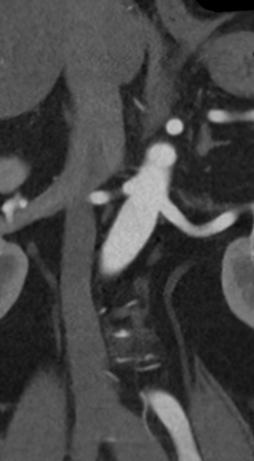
Coronal CT angiography reformat of the abdominal aorta.
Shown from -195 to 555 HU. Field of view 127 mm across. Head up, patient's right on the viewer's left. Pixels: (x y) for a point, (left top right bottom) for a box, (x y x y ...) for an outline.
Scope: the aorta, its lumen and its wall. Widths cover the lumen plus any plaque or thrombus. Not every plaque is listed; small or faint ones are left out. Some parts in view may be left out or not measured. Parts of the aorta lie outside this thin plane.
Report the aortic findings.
[{"segment": "abdominal aorta", "location": "outline (157 143 169 145 174 150 174 160 167 167 166 182 166 196 172 205 168 212 160 212 156 216 153 228 134 256 119 270 106 272 103 267 103 248 121 209 129 198 124 184 137 176 148 160 149 149)", "finding": "unremarkable", "size": "greatest width here about 19 mm"}]